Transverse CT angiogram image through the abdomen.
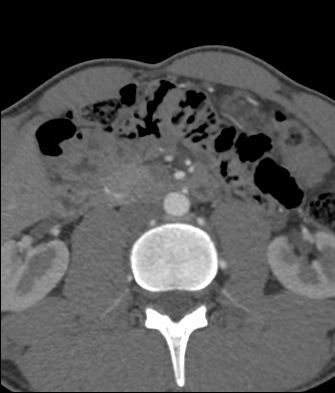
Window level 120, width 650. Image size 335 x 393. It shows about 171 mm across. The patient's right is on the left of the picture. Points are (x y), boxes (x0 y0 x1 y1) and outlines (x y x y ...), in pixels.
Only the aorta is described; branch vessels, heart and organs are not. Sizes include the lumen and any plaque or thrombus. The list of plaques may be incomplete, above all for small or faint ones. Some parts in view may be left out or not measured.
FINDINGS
Abdominal aorta outline (170 193 181 194 188 200 188 208 181 215 169 214 166 211 165 198): unremarkable, 13 x 12 mm. Contrast-filled lumen: about 250 HU.
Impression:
Normal aorta here.